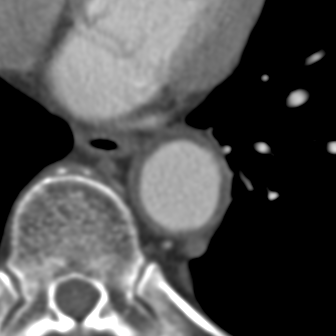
Transverse CT angiography image through the chest.
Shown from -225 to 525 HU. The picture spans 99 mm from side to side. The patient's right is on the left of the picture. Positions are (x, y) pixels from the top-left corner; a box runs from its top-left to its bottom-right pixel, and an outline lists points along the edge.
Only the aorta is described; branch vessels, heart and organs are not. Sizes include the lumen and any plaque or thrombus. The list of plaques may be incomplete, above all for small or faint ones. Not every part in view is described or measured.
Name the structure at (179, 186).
Patent lumen of the descending aorta.
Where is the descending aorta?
(142, 142)-(221, 228).
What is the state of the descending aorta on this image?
No aneurysm, dissection or stenosis.
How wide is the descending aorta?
27 x 24 mm.
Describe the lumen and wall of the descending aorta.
Patent lumen: about 270 HU.